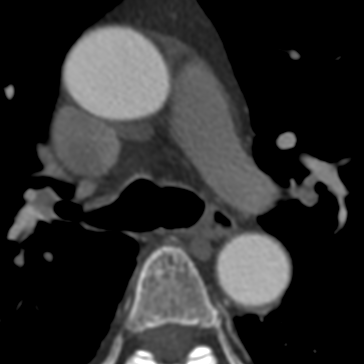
Axial CT angiogram image of the chest.
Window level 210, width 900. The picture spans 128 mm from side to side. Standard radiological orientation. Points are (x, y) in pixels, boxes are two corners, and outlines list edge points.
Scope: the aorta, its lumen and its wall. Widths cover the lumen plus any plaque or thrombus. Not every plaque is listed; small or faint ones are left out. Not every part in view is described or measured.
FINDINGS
Ascending aorta (66, 30)-(166, 116): single lumen, without aneurysm or stenosis, short axis about 31 mm (oblique cut).
Descending aorta (220, 235)-(287, 302): no aneurysm, dissection or stenosis, measuring 25 by 24 mm.
Conclusion:
No aneurysm, dissection or stenosis here.